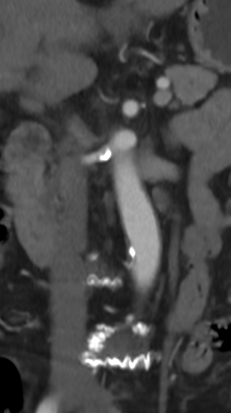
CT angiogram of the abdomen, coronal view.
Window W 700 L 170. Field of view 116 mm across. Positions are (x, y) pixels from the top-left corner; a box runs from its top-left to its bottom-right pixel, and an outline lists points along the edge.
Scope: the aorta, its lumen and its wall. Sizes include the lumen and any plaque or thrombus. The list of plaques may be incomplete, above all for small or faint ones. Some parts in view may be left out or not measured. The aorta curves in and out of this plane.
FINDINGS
Abdominal aorta outline (108, 143) (116, 145) (132, 160) (140, 186) (153, 211) (157, 233) (161, 236) (158, 264) (149, 284) (139, 284) (126, 263) (129, 251) (128, 240) (125, 238) (127, 233) (118, 203) (115, 157) (103, 153) (105, 151) (103, 147): not aneurysmal, dissected or narrowed, greatest width here about 16 mm. Wall calcification: (107, 155); (132, 252).
Impression:
No aneurysm, dissection or stenosis here. Atherosclerosis, with calcified plaque.